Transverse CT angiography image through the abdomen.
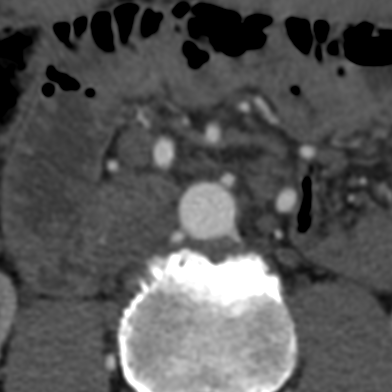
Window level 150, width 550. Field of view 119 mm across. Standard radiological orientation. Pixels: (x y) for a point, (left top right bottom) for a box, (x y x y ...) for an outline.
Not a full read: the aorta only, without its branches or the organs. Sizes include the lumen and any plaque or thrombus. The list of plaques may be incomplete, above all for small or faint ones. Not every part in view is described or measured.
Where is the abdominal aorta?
(182 185 233 237).
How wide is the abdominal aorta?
About 16 mm across.
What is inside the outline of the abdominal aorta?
Lumen: near 250 HU.
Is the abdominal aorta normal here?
Normal.